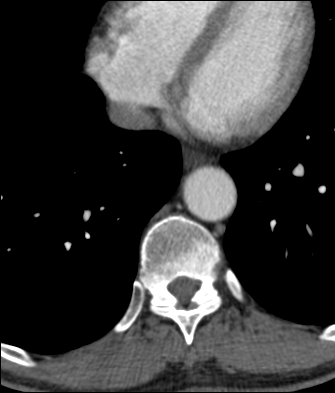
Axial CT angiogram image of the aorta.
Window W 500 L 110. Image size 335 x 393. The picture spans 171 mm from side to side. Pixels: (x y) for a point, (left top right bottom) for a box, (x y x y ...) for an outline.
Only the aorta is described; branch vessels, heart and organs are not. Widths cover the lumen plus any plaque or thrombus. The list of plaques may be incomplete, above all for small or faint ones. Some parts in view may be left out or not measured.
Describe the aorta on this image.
Aorta (186 169 233 219): not aneurysmal, dissected or narrowed, 26 x 24 mm.